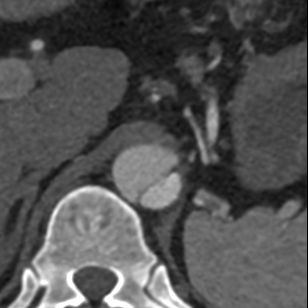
Axial CT angiography image of the aorta.
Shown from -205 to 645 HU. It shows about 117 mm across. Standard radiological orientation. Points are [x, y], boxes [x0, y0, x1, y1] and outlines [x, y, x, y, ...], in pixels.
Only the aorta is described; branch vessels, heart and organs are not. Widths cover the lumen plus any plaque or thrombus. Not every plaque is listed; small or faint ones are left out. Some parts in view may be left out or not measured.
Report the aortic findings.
Aorta outline [140, 145, 155, 145, 175, 156, 179, 191, 177, 197, 162, 208, 150, 208, 131, 201, 114, 180, 116, 160, 126, 150]: dissected, with a true and a false lumen, 27 x 23 mm. True lumen: [162, 193], on the left posterior side, about 330 HU. False lumen: [138, 167], on the right anterior side, about 270 HU.